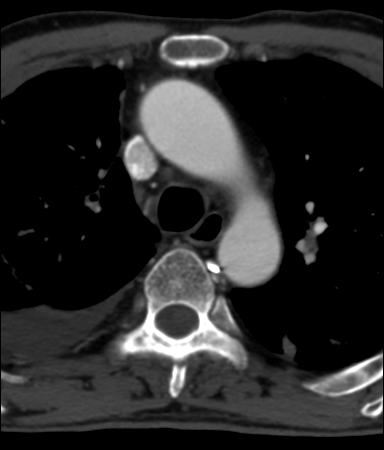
CT angiogram of the chest, axial slice.
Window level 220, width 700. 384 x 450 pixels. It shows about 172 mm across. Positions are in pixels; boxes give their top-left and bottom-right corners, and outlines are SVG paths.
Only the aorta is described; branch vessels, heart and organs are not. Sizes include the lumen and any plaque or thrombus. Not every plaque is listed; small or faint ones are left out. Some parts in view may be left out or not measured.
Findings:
Ascending aorta outline M167 81L190 83L202 89L218 104L228 121L236 144L237 170L233 174L210 176L189 170L165 156L150 141L141 119V108L146 96L156 86Z: single lumen, without aneurysm or stenosis, short axis about 33 mm (oblique cut). Lumen: near 350 HU.
Descending aorta outline M248 201H257L266 210V218L276 235L278 257L275 266L263 278L243 282L234 279L225 270L219 258V251L224 237Z: not aneurysmal, dissected or narrowed, about 25 mm wide, cut at a slant.
Summary:
No aneurysm, dissection or stenosis here.